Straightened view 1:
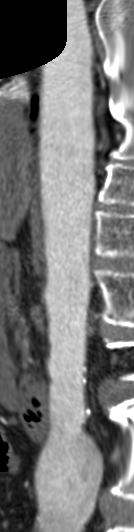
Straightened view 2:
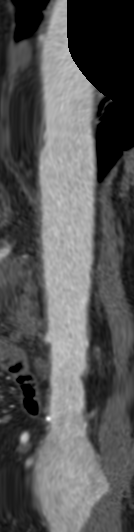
CT angiogram: the aorta straightened along its center line, two perpendicular views.
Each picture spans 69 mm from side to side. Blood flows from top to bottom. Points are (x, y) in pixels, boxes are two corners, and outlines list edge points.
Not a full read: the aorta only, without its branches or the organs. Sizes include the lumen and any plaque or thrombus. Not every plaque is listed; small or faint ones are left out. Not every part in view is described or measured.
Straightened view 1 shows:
Aorta from the descending thoracic part to the abdominal part (40, 0)-(94, 426): not aneurysmal, dissected or narrowed, greatest width here about 27 mm. Calcified plaque: (88, 412).
Abdominal aorta (35, 411)-(101, 531): aneurysmal, greatest width here about 32 mm.
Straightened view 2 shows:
Aorta from the descending thoracic part to the abdominal part (39, 0)-(94, 421): not aneurysmal, dissected or narrowed, up to about 28 mm wide on this picture. Calcified plaque: (48, 418).
Abdominal aorta (36, 416)-(107, 531): aneurysmal, up to about 33 mm wide on this picture.
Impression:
Aneurysm of the abdominal aorta. Calcified plaque.